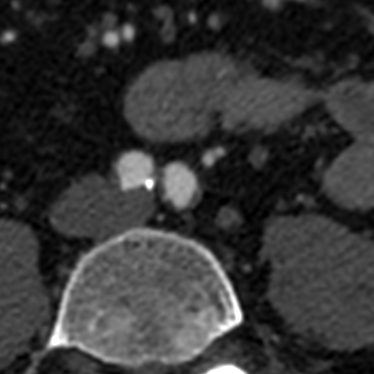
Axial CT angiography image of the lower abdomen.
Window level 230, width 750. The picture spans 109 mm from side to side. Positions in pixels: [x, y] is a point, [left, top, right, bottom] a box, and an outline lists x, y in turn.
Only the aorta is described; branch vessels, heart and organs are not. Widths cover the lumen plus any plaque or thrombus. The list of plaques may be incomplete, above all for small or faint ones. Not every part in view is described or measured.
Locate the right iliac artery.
[119, 154, 155, 187].
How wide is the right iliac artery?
About 10 mm wide, cut at a slant.
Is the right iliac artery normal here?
Not aneurysmal, dissected or narrowed.
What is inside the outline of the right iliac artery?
Lumen: about 340 HU. Wall calcification: [149, 183], on the left posterior side.
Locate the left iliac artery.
[161, 165, 194, 201].
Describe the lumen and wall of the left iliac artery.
Lumen: near 340 HU.
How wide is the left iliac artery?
About 9 mm wide, cut at a slant.
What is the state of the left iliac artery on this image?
Not aneurysmal, dissected or narrowed.